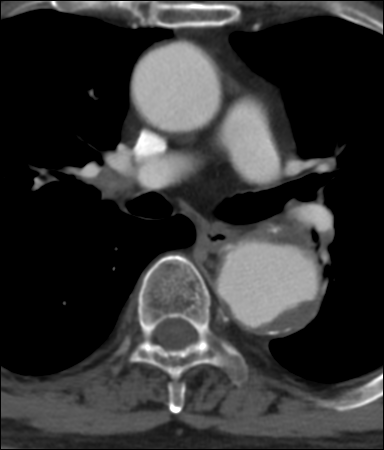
CT angiogram of the chest, axial slice.
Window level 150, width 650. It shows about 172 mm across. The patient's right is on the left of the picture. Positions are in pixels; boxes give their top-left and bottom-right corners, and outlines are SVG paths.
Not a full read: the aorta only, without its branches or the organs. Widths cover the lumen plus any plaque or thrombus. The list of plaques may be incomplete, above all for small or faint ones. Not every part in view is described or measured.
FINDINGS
Ascending aorta outline M179 42H186L197 48L213 67L218 83V104L212 116L201 125L190 129H165L155 125L138 107L134 95V75L140 61L148 53Z: borderline calibre; not dissected or narrowed, about 39 mm across.
Descending thoracic aorta outline M269 228H278L297 237L311 251L320 281V296L314 311L297 326L277 333H267L243 323L218 298L213 285V272L221 250L228 243L237 242L252 231Z: aneurysm, diameter about 47 mm. Patent lumen: outline M250 242L291 246L303 252L315 268L317 290L314 297L297 302L296 305L284 309L269 321L257 326L243 323L237 318L231 306L219 294L218 283L222 267L229 256L228 251L240 243Z, near 250 HU. Non-calcified wall material: outline M222 255H225V260L221 272L218 279L213 280L215 265Z, on the right side; outline M258 230H263L273 237L281 231L289 233L311 251L312 257L291 245H273L256 240L240 242L246 234Z, on the anterior side; outline M317 292H320V296L314 311L297 326L259 329L261 324L268 323L297 303L312 300Z, on the left posterior side.
IMPRESSION
Borderline calibre of the ascending aorta. Aneurysm of the descending thoracic aorta. Non-calcified plaque or thrombus.